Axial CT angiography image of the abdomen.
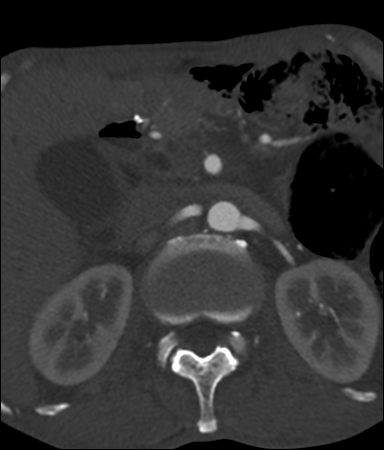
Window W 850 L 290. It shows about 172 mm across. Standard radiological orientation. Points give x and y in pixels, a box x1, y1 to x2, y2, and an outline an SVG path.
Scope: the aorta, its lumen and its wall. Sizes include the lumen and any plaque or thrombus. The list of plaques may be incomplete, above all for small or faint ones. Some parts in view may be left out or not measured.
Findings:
Abdominal aorta x1=209 y1=203 x2=240 y2=230: single lumen, without aneurysm or stenosis, 15 x 12 mm.
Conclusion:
No aneurysm, dissection or stenosis here.